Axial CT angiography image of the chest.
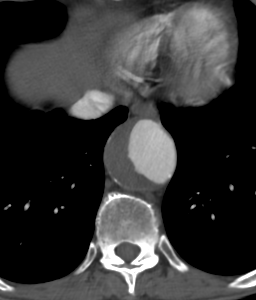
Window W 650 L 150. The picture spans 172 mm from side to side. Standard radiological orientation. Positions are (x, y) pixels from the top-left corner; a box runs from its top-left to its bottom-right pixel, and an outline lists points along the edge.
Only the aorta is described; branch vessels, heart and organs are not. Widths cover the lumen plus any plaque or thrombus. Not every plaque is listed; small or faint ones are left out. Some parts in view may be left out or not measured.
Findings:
Descending aorta outline (153, 119) (159, 121) (161, 126) (171, 136) (175, 145) (176, 161) (171, 177) (151, 189) (135, 190) (128, 188) (122, 185) (111, 174) (108, 168) (106, 149) (109, 139) (118, 128) (128, 122): aneurysmal, about 48 mm across. Patent lumen: outline (140, 120) (148, 120) (148, 125) (155, 126) (157, 130) (159, 128) (162, 129) (173, 143) (175, 153) (174, 167) (172, 172) (163, 182) (156, 182) (143, 173) (138, 172) (135, 169) (134, 163) (128, 156) (130, 135) (134, 126), along the left wall. Non-calcified wall material: outline (135, 120) (138, 121) (133, 126) (129, 135) (127, 156) (138, 173) (143, 174) (148, 179) (159, 184) (147, 190) (135, 190) (122, 185) (111, 174) (106, 161) (107, 145) (112, 140) (114, 132) (122, 125), on the right side.
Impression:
Aneurysm of the descending aorta. Non-calcified plaque or thrombus.